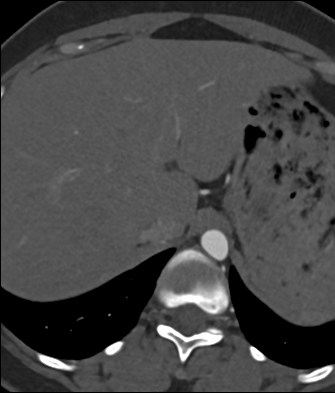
Axial CT angiography image of the aorta.
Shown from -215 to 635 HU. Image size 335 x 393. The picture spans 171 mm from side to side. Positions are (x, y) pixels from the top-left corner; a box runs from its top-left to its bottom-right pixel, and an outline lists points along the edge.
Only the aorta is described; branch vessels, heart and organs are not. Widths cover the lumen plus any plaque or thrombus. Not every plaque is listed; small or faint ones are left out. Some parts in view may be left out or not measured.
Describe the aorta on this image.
Aorta: outline (211, 231) (219, 232) (226, 240) (226, 253) (222, 257) (215, 257) (203, 246) (203, 236)
- finding: no aneurysm, dissection or stenosis
- size: about 11 mm wide, cut at a slant
- contrast-filled lumen: near 380 HU